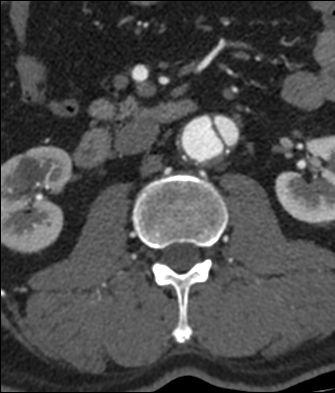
Axial CT angiogram image of the abdomen.
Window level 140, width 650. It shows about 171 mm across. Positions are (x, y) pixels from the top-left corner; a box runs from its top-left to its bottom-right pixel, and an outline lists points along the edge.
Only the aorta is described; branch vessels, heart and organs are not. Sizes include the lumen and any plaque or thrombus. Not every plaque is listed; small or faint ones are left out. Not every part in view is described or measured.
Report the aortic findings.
Abdominal aorta (179, 115)-(237, 163): dissection, 31 x 23 mm. True lumen: outline (215, 115) (223, 115) (235, 123) (237, 139) (232, 146) (227, 146) (221, 140) (215, 125), on the left anterior side. False lumen: outline (202, 115) (207, 115) (214, 121) (211, 126) (218, 132) (223, 148) (221, 154) (205, 163) (199, 163) (184, 154) (185, 151) (180, 142) (183, 128) (194, 118), along the right wall, near 380 HU.